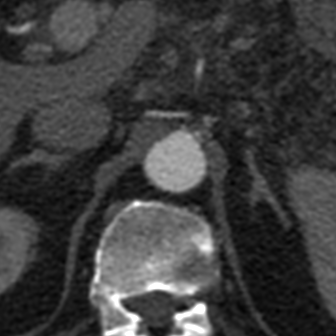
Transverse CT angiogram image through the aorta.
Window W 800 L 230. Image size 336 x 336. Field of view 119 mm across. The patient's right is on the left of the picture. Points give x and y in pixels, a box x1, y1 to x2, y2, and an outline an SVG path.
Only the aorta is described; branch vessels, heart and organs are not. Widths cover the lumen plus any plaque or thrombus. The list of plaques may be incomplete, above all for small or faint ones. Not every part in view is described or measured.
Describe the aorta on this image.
Aorta x1=145 y1=134 x2=204 y2=190: no aneurysm, dissection or stenosis, 21 x 20 mm. Contrast-filled lumen: near 330 HU.